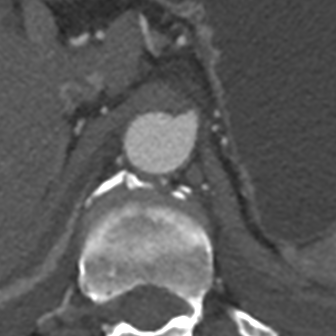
Transverse CT angiogram image through the aorta.
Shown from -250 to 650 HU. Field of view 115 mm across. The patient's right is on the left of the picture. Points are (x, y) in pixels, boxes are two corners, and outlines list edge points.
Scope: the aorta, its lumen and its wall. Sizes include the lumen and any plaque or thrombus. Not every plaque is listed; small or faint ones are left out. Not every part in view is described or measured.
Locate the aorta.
(126, 114)-(196, 172).
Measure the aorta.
25 x 20 mm.
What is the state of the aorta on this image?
Normal.
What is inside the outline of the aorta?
Lumen: about 320 HU.